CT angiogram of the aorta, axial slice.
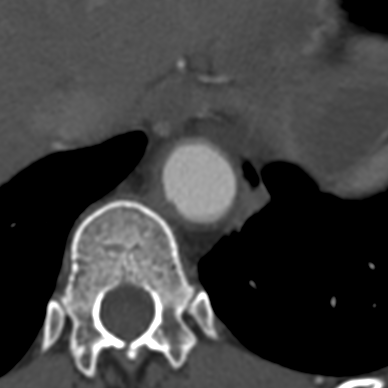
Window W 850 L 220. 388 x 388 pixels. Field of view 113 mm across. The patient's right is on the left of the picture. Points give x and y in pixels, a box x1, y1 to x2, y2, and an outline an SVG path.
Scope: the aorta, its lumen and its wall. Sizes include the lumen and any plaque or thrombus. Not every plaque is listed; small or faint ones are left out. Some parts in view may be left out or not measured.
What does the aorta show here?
Aorta: x1=163 y1=145 x2=233 y2=220
- finding: not aneurysmal, dissected or narrowed
- size: measuring 23 by 20 mm